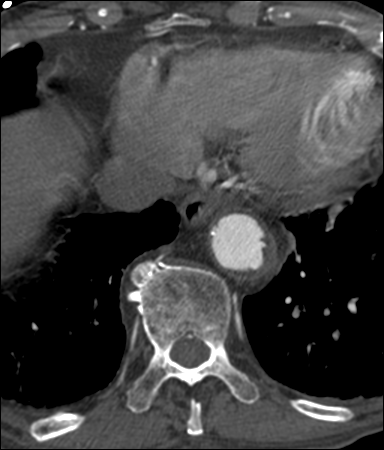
CT angiography of the chest, axial slice.
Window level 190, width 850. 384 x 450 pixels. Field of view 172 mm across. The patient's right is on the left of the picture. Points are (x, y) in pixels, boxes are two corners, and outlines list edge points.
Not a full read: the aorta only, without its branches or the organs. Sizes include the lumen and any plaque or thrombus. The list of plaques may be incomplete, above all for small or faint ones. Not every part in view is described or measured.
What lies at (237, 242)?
Patent lumen of the descending aorta.
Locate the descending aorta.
(209, 210)-(273, 275).
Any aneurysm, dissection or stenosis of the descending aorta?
No aneurysm, dissection or stenosis.
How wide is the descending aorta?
Short axis about 25 mm (oblique cut).
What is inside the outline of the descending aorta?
Patent lumen: outline (231, 215) (251, 218) (260, 228) (261, 236) (258, 240) (263, 245) (260, 248) (261, 262) (257, 267) (224, 266) (216, 257) (213, 234) (221, 219). Non-calcified plaque or thrombus: (268, 250), on the left posterior side.